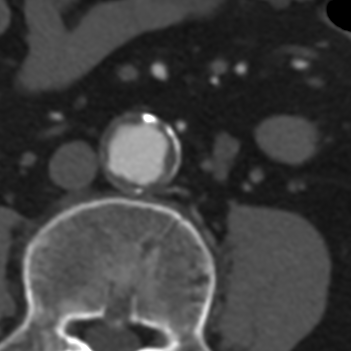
Axial CT angiography image of the abdomen.
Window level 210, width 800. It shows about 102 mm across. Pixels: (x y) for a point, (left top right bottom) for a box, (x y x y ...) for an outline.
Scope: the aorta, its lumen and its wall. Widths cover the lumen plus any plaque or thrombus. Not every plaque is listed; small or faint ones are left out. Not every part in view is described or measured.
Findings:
Abdominal aorta (102 114 180 191): single lumen, without aneurysm or stenosis, 23 x 22 mm. Contrast-filled lumen: outline (142 123 161 132 166 140 161 172 147 184 131 182 122 173 117 175 109 169 109 147 118 129), about 340 HU. Non-calcified wall material: (122 181), on the right posterior side; (135 120), on the anterior side; outline (169 143 173 144 175 161 168 179 142 191 141 185 156 180 162 172), on the left posterior side. Wall calcification: (148 118), on the anterior side.
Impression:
No aneurysm, dissection or stenosis here. Atherosclerosis, with calcified and non-calcified wall material.